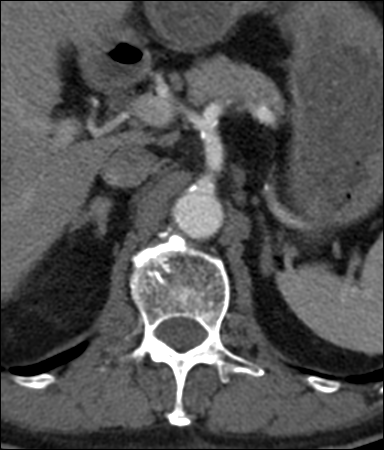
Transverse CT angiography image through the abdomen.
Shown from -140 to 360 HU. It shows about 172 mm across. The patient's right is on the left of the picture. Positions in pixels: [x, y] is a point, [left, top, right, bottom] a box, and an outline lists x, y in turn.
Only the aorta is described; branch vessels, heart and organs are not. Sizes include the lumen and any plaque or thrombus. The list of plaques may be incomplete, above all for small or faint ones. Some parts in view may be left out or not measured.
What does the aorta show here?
[{"segment": "abdominal aorta", "location": "[174, 185, 221, 236]", "finding": "single lumen, without aneurysm or stenosis", "size": "measuring 24 by 20 mm", "calcified plaque": "[193, 188], on the anterior side"}]